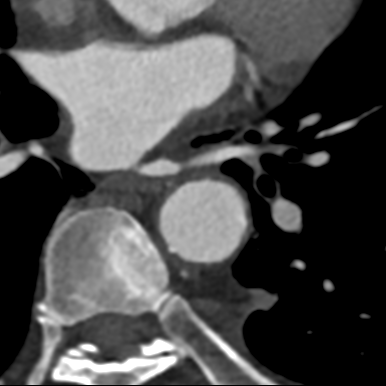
Axial CT angiogram image of the chest.
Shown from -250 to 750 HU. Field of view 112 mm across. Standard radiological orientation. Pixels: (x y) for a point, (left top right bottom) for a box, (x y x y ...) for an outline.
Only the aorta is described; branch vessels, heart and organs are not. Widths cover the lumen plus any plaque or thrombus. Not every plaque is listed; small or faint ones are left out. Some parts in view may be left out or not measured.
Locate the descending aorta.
(162 182 244 261).
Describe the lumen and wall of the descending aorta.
Contrast-filled lumen: about 420 HU.
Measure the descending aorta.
About 24 mm across.
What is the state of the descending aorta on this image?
No aneurysm, dissection or stenosis.